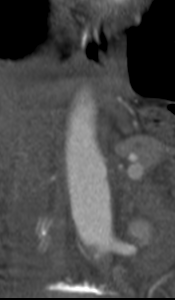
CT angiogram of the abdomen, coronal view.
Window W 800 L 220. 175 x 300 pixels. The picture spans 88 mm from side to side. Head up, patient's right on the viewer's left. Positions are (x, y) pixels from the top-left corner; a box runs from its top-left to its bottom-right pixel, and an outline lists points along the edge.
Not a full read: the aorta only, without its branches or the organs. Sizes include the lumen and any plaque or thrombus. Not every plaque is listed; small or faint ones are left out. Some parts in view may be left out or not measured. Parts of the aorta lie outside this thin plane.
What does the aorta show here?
Abdominal aorta (67, 104)-(113, 263): not aneurysmal, dissected or narrowed, greatest width here about 19 mm.